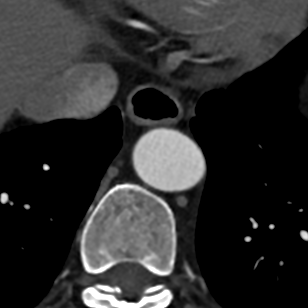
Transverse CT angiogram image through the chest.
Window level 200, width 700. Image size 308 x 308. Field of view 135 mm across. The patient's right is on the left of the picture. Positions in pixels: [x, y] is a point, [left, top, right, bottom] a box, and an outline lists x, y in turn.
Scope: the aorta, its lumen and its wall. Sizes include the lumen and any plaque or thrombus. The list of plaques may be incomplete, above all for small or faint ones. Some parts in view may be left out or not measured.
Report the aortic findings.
[{"segment": "descending thoracic aorta", "location": "outline [155, 129, 175, 131, 187, 137, 196, 146, 201, 154, 204, 169, 195, 183, 181, 189, 162, 189, 142, 179, 134, 164, 134, 150, 140, 139]", "finding": "no aneurysm, dissection or stenosis", "size": "about 29 mm across", "patent lumen": "near 350 HU"}]